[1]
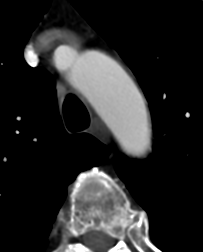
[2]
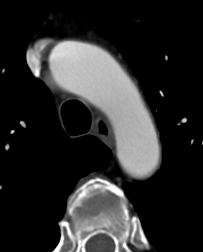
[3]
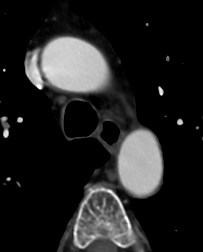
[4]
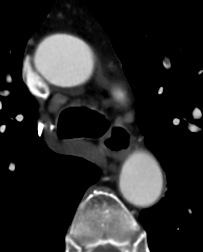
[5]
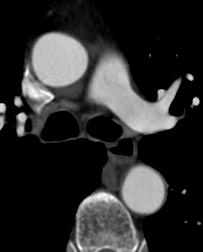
Consecutive axial CT angiogram images running from head to feet.
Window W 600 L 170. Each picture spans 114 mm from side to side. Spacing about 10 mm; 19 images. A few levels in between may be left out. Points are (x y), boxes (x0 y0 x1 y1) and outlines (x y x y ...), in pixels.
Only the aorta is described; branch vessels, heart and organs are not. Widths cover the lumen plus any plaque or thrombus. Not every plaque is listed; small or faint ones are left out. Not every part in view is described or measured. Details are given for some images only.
Image 4. Ascending aorta outline (57 34 73 36 89 48 92 55 92 69 90 74 80 83 71 86 52 83 35 66 35 54 40 43): single lumen, without aneurysm or stenosis, diameter about 31 mm. Descending thoracic aorta outline (136 152 147 154 155 162 161 174 160 193 148 204 134 204 124 196 120 187 122 167): single lumen, without aneurysm or stenosis, short axis about 24 mm (oblique cut).
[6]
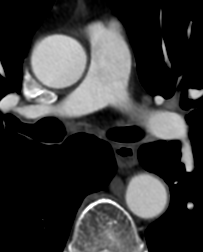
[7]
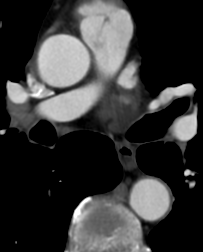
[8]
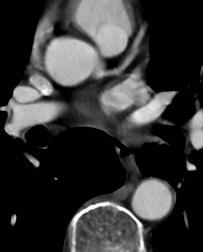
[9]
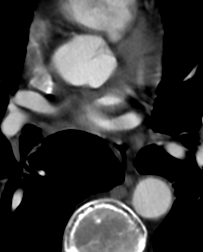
Image 7. Ascending aorta outline (57 35 69 35 78 40 86 49 89 58 86 72 77 81 66 86 49 84 41 77 39 70 41 46 47 39): not aneurysmal, dissected or narrowed, diameter about 29 mm. Descending thoracic aorta outline (143 180 154 180 162 185 167 192 167 209 154 219 143 217 131 205 133 188): not aneurysmal, dissected or narrowed, diameter about 22 mm.
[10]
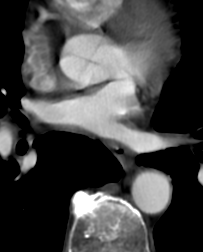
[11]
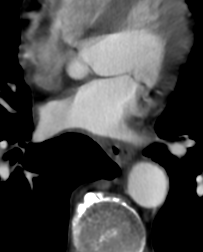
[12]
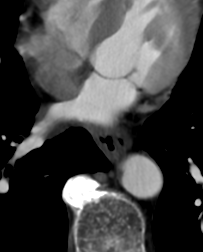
Image 12. Descending thoracic aorta outline (127 155 146 158 158 171 160 187 150 196 134 194 116 174 120 161): no aneurysm, dissection or stenosis, about 20 mm wide, cut at a slant. Non-calcified wall material: (121 171), on the right anterior side.
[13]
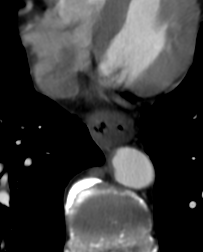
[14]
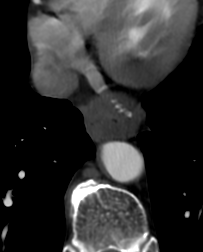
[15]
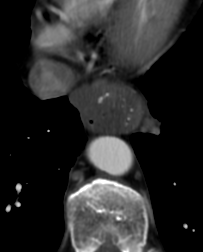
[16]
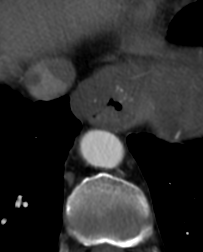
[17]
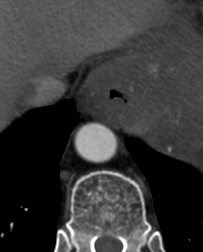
Image 13. Descending thoracic aorta outline (119 149 133 149 147 159 151 168 151 179 145 185 125 185 110 174 109 162 113 153): not aneurysmal, dissected or narrowed, short axis about 20 mm (oblique cut). Non-calcified wall material: (112 170), on the right side.
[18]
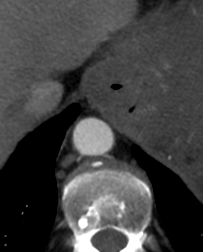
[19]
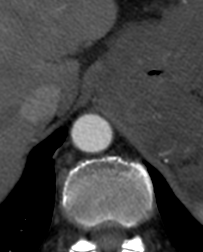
Image 18. Aorta outline (86 119 101 121 109 129 111 145 102 153 86 154 76 145 75 131 77 125): not aneurysmal, dissected or narrowed, diameter about 21 mm.
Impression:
No aneurysm, dissection or stenosis on these images. Atherosclerosis, with non-calcified plaque or thrombus.